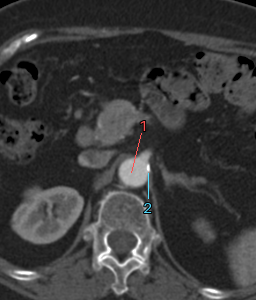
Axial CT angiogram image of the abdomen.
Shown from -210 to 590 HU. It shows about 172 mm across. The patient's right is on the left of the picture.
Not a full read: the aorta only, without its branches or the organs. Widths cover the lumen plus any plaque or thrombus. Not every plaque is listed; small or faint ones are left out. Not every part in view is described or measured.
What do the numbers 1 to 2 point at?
1. Contrast-filled lumen of the abdominal aorta.
2. Wall calcification in the abdominal aorta.
No aneurysm, dissection or stenosis here. Atherosclerosis, with calcified plaque.